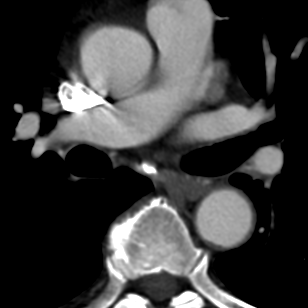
Axial CT angiogram image of the chest.
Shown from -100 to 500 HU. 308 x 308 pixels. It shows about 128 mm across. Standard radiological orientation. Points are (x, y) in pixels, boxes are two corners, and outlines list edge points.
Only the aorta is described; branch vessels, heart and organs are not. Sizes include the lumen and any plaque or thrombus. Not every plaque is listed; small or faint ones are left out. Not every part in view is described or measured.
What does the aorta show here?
Ascending aorta (82, 27)-(150, 94): no aneurysm, dissection or stenosis, diameter about 29 mm. Contrast-filled lumen: about 290 HU.
Descending thoracic aorta (198, 188)-(255, 245): single lumen, without aneurysm or stenosis, measuring 25 by 24 mm.